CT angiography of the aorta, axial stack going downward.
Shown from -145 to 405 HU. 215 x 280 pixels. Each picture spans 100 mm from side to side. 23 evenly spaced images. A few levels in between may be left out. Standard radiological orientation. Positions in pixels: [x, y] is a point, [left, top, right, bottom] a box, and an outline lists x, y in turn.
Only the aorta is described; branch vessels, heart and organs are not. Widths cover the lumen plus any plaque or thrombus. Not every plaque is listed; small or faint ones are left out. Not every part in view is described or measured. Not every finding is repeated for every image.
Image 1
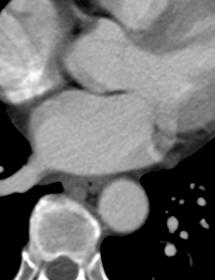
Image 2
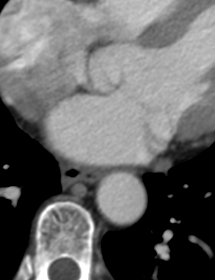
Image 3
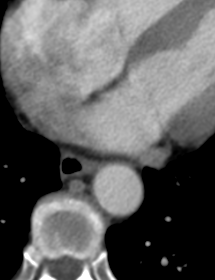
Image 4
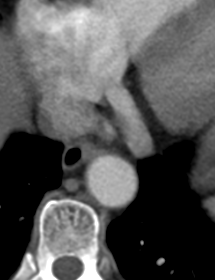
Image 2. Descending aorta [100, 175, 142, 221]: normal, measuring 22 by 20 mm.
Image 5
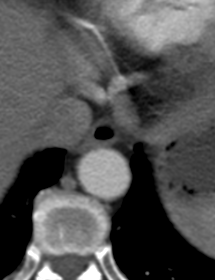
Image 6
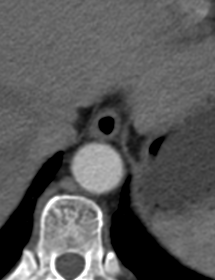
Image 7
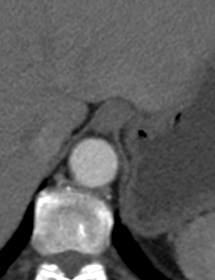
Image 7. Aorta [72, 140, 116, 184]: unremarkable, about 21 mm across.
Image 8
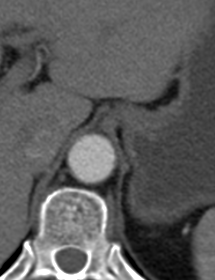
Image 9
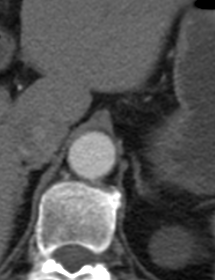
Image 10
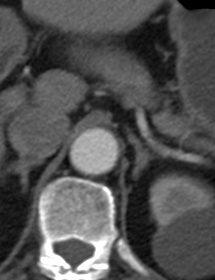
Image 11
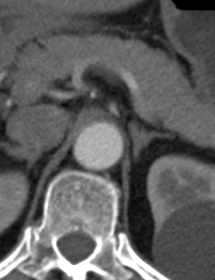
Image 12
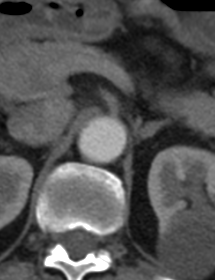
Image 8. Aorta [69, 137, 112, 181]: unremarkable, diameter about 20 mm.
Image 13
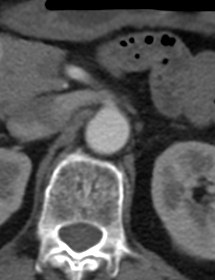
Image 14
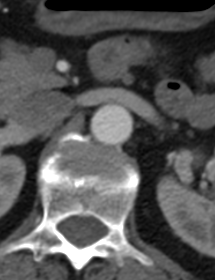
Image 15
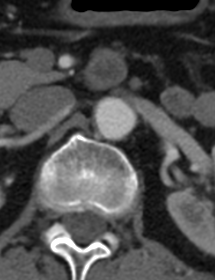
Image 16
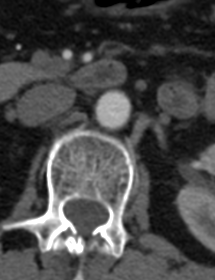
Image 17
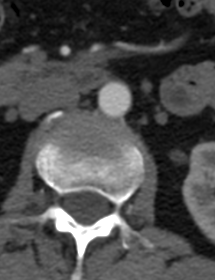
Image 13. Abdominal aorta [88, 108, 127, 151]: normal, about 19 mm across.
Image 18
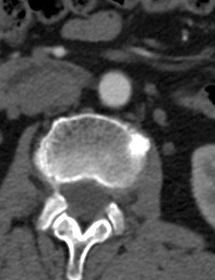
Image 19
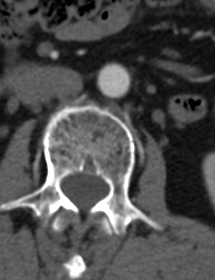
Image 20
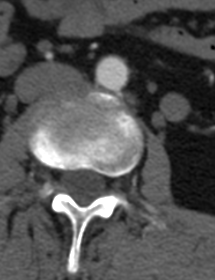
Image 20. Abdominal aorta [98, 59, 125, 89]: unremarkable, 14 x 13 mm.
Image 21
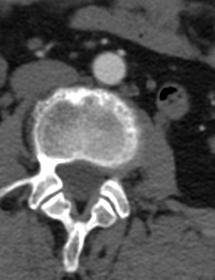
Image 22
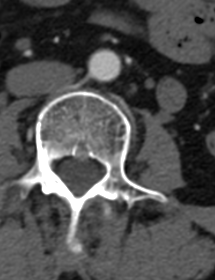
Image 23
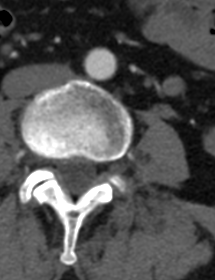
Image 21. Abdominal aorta [95, 55, 123, 81]: unremarkable, measuring 14 by 13 mm.
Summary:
Normal aorta on these images.